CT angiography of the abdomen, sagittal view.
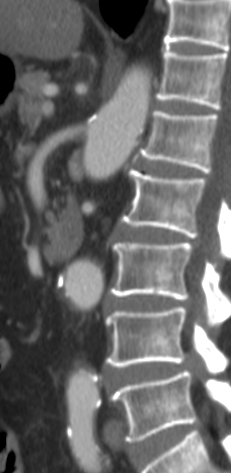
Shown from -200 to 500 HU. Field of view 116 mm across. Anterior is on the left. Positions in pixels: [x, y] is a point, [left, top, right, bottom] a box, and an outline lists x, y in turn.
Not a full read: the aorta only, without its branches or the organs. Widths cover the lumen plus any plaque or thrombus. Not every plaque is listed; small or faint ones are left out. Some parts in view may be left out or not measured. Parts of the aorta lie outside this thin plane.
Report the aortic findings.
Aorta from the diaphragm to the abdominal part outline [131, 71, 141, 71, 148, 77, 147, 110, 142, 125, 143, 132, 136, 136, 134, 146, 118, 168, 106, 176, 93, 176, 86, 169, 84, 160, 88, 140, 87, 121, 92, 115, 99, 113, 115, 96, 123, 79]: no aneurysm, dissection or stenosis, up to about 24 mm wide on this picture. Wall calcification: [94, 117].
Abdominal aorta outline [75, 257, 93, 257, 104, 265, 102, 290, 99, 293, 101, 302, 95, 302, 88, 307, 89, 310, 76, 310, 81, 307, 75, 302, 59, 302, 55, 298, 57, 295, 54, 288, 57, 277, 60, 276, 60, 271, 64, 270, 62, 268, 68, 266, 69, 259]: single lumen, without aneurysm or stenosis, up to about 21 mm wide on this picture. Lumen: outline [77, 261, 88, 261, 95, 265, 102, 276, 102, 290, 99, 298, 88, 308, 77, 306, 65, 294, 63, 276, 68, 267], near 270 HU. Non-calcified plaque or thrombus: outline [55, 286, 63, 286, 64, 294, 71, 301, 59, 302, 54, 291]; outline [88, 257, 101, 261, 104, 265, 103, 272, 95, 264, 89, 262]. Wall calcification: [60, 282].
Abdominal aorta outline [72, 363, 84, 363, 92, 367, 99, 380, 95, 386, 102, 404, 95, 407, 91, 416, 69, 414, 69, 399, 65, 396, 68, 389, 63, 379]: not aneurysmal, dissected or narrowed, only partly in this plane. Lumen: outline [79, 371, 92, 375, 98, 392, 99, 398, 95, 401, 95, 408, 91, 416, 73, 416, 69, 413, 69, 382], about 270 HU. Non-calcified plaque or thrombus: outline [72, 363, 80, 363, 81, 366, 66, 383, 65, 374, 69, 372, 69, 366]. Wall calcification: [95, 379]; [98, 403].